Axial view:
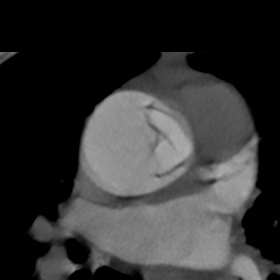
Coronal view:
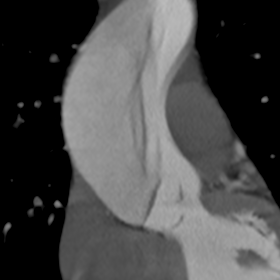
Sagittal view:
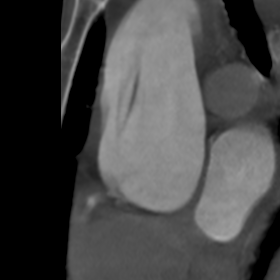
Enlarged CT angiography views of one spot on the aorta in three planes.
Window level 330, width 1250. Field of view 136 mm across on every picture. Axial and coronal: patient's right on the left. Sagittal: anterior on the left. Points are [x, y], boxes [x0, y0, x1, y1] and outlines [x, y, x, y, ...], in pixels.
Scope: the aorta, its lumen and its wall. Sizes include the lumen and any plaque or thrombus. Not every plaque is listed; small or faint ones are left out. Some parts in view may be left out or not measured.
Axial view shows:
Proximal ascending aorta [82, 91, 192, 192]: dissection, with two lumens, 54 x 49 mm. True lumen: outline [158, 101, 167, 105, 186, 122, 189, 135, 185, 137, 192, 141, 192, 153, 184, 161, 166, 171, 163, 171, 144, 149, 144, 127], along the left wall, about 480 HU. False lumen: outline [118, 93, 141, 93, 150, 98, 142, 107, 150, 113, 143, 126, 142, 143, 160, 169, 148, 176, 159, 180, 160, 185, 149, 191, 106, 190, 102, 183, 93, 179, 85, 156, 85, 133, 91, 119, 100, 105], along the right wall, about 410 HU.
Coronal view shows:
Ascending aorta [62, 0, 202, 207]: dissection, up to about 50 mm wide on this picture. True lumen: [161, 161]. False lumen: [93, 117], about 420 HU.
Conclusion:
Dissection of the ascending aorta. The ascending aorta is involved: Stanford type A.